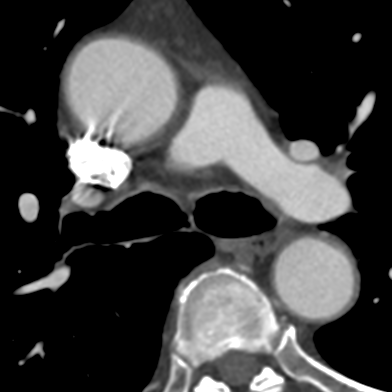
CT angiography of the chest, axial slice.
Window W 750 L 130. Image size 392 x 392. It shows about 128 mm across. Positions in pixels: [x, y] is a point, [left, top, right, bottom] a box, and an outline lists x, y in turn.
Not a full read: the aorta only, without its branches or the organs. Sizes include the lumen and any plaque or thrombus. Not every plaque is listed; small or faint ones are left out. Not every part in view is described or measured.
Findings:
Ascending aorta [66, 39, 176, 143]: borderline in width, below aneurysm size; no dissection or stenosis, 37 x 33 mm.
Descending aorta [274, 230, 359, 322]: not aneurysmal, dissected or narrowed, measuring 30 by 28 mm. Patent lumen: outline [299, 238, 317, 238, 341, 249, 349, 259, 353, 293, 337, 313, 327, 318, 306, 318, 292, 311, 278, 295, 274, 280, 278, 257], near 290 HU. Non-calcified plaque or thrombus: outline [309, 230, 324, 230, 332, 234, 333, 239, 324, 242, 308, 237], on the anterior side.
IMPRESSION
Borderline calibre of the ascending aorta. Atherosclerosis, with non-calcified plaque or thrombus.